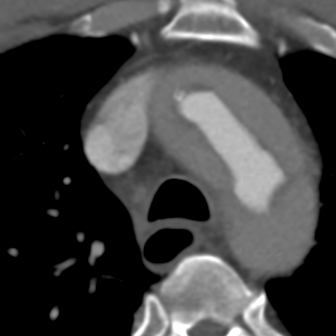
Transverse CT angiogram image through the upper chest.
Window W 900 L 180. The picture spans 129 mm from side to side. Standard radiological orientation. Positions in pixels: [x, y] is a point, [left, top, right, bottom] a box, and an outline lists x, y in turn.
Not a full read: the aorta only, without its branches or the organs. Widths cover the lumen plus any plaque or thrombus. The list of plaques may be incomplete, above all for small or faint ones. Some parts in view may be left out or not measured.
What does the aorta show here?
[{"segment": "aortic arch", "location": "[156, 67, 313, 269]", "finding": "dissected, with a true and a false lumen", "size": "seen along its length, about 39 mm in width", "true lumen": "[253, 175]", "false lumen": "[267, 246], about 140 HU", "non-calcified plaque or thrombus": "outline [288, 173, 292, 173, 293, 181, 285, 194, 276, 198, 279, 201, 276, 207, 272, 207, 272, 201, 277, 197, 275, 193, 288, 179]"}]